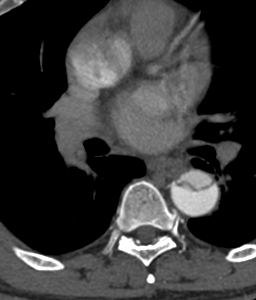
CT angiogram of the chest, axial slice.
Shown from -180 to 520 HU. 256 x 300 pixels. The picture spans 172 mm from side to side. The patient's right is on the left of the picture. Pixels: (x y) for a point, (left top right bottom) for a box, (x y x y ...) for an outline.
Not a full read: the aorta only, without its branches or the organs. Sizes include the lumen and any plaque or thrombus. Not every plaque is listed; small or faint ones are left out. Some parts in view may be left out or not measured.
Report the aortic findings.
[{"segment": "ascending aorta", "location": "(65 30 134 90)", "finding": "dissection, with two lumens", "size": "48 x 39 mm", "true lumen": "(121 49), on the left side", "false lumen": "(94 70), on the right posterior side; (110 52), on the left anterior side", "non-calcified plaque or thrombus": "(100 37), along the anterior wall; (126 75), on the left side"},
{"segment": "descending aorta", "location": "(170 170 218 215)", "finding": "dissection, with two lumens", "size": "diameter about 31 mm", "true lumen": "outline (190 170 198 170 207 174 211 178 212 184 207 187 193 188 187 183 178 183 176 181 182 174), on the anterior side", "false lumen": "outline (173 181 175 181 178 186 187 184 193 190 196 188 207 188 215 183 218 188 215 204 209 211 199 215 188 215 182 212 174 204 171 198 170 184), along the posterior wall, near 370 HU"}]
Stanford type A dissection, since it involves the ascending aorta.